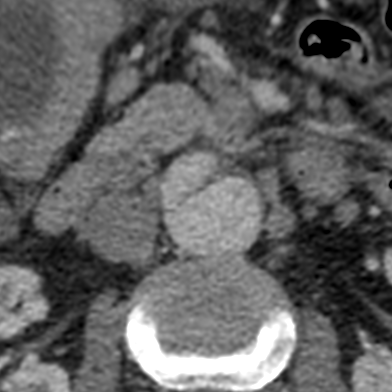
CT angiogram of the abdomen, axial slice.
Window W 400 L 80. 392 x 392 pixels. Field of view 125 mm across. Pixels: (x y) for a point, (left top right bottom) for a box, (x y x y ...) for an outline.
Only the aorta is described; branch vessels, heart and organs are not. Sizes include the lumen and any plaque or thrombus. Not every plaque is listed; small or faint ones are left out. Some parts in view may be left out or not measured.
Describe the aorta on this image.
Abdominal aorta (162 155 260 261): dissected, with a true and a false lumen, measuring 36 by 29 mm. True lumen: (185 176), along the right anterior wall. False lumen: (223 218), on the left posterior side, near 130 HU.